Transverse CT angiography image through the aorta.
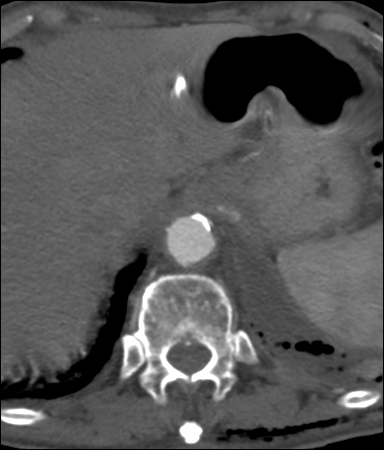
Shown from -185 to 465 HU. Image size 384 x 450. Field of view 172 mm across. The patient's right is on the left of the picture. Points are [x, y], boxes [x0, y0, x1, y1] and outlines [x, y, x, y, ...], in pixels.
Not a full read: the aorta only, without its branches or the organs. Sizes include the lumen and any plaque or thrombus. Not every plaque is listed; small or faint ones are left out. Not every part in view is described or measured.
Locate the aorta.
[161, 207, 224, 270].
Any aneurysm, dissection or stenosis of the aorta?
Non-enhancing thickening of the wall.
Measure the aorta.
29 x 29 mm.
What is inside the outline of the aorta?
Contrast-filled lumen: [188, 240], 45% of the cross-section. Wall thickening: [164, 244], along the right wall; [178, 215], on the right anterior side; [217, 249], on the left side. Wall calcification: [206, 225], on the anterior side.